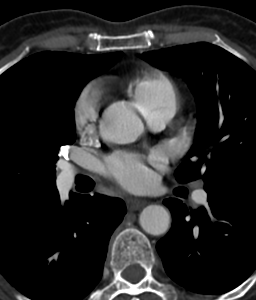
CT angiography of the chest, axial slice.
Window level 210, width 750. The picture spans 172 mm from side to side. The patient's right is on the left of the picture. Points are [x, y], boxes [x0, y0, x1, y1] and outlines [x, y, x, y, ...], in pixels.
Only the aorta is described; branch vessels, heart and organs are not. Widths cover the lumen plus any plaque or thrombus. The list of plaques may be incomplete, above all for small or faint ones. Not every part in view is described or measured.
Aorta:
Ascending aorta [121, 115]: no dissection or stenosis seen.
Descending thoracic aorta [141, 206, 168, 233]: no aneurysm, dissection or stenosis, about 19 mm across.
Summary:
No aneurysm, dissection or stenosis here.